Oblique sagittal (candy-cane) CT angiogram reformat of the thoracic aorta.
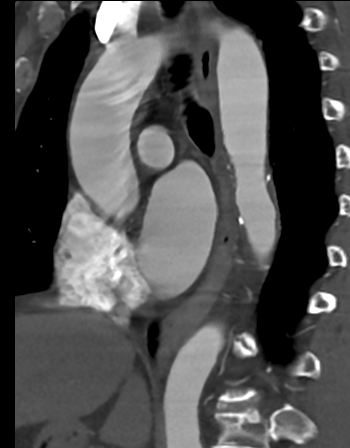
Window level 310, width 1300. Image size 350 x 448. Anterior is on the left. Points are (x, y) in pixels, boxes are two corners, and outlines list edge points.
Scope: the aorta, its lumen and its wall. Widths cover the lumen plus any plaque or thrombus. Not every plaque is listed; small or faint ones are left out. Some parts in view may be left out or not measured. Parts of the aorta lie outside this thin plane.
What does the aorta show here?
Ascending aorta: (70, 36)-(162, 193)
- finding: not aneurysmal, dissected or narrowed
Descending aorta: (218, 28)-(274, 257)
- finding: no aneurysm, dissection or stenosis
- wall calcification: (241, 221)
Aorta from the descending thoracic part to the diaphragm: outline (208, 326) (218, 329) (221, 334) (221, 346) (215, 354) (215, 359) (204, 378) (197, 397) (196, 424) (199, 433) (197, 441) (200, 447) (168, 447) (167, 412) (165, 410) (167, 409) (165, 406) (167, 399) (165, 395) (171, 370) (183, 347) (196, 333)
- finding: not aneurysmal, dissected or narrowed